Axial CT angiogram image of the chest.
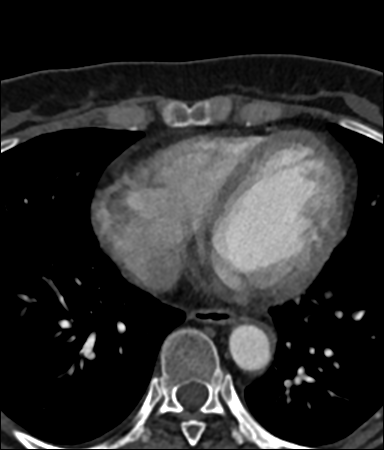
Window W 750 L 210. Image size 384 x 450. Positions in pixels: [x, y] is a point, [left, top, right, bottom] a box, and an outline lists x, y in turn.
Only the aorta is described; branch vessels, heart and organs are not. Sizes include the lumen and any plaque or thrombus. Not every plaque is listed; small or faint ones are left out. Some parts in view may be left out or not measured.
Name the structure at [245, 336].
Contrast-filled lumen of the descending thoracic aorta.
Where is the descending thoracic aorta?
Outline [240, 327, 257, 329, 266, 341, 266, 359, 251, 368, 238, 363, 231, 350, 231, 338].
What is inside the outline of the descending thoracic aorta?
Contrast-filled lumen: about 350 HU.
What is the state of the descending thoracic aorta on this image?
Single lumen, without aneurysm or stenosis.